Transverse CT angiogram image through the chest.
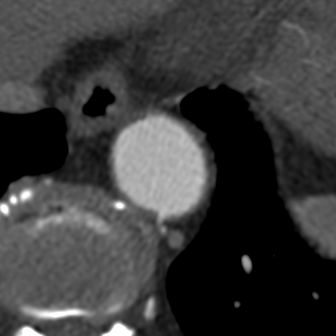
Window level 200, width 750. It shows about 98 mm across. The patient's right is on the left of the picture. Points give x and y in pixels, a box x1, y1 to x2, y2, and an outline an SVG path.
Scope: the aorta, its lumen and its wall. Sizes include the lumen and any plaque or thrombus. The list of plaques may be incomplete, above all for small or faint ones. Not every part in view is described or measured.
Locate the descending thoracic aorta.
Outline M149 113H163L179 122L203 150V194L179 216H159L135 206L119 190L114 178V141L124 127L143 120Z.
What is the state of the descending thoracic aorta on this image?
No aneurysm, dissection or stenosis.
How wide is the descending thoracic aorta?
Diameter about 29 mm.
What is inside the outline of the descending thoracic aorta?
Lumen: about 330 HU.